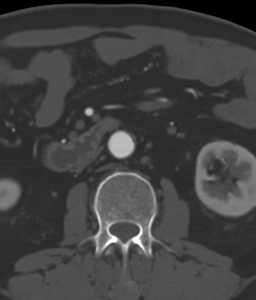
CT angiogram of the abdomen, axial slice.
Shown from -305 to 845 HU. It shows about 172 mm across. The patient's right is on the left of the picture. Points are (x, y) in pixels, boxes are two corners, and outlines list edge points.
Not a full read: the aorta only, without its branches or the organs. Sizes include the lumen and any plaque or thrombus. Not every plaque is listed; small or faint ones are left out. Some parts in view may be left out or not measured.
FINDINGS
Abdominal aorta (108, 131)-(133, 157): single lumen, without aneurysm or stenosis, about 17 mm across. Patent lumen: about 530 HU.
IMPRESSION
No aneurysm, dissection or stenosis here.